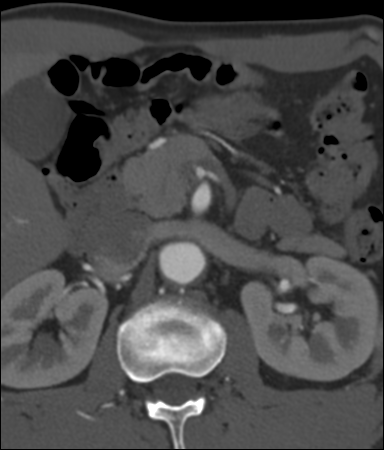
Transverse CT angiogram image through the abdomen.
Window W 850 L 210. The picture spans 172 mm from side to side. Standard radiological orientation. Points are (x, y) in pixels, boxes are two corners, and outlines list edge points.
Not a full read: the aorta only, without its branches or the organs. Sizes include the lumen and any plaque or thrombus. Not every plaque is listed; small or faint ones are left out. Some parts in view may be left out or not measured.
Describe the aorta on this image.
Abdominal aorta outline (171, 243) (192, 243) (203, 254) (203, 269) (191, 281) (177, 282) (162, 272) (159, 254): not aneurysmal, dissected or narrowed, 21 x 18 mm.